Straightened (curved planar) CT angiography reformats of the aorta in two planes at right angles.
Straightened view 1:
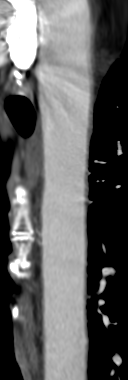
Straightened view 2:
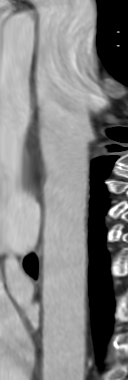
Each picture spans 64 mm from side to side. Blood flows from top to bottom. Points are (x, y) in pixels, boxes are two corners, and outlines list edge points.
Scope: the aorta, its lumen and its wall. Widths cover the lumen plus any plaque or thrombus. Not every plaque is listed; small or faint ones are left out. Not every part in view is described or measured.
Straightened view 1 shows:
Aorta from the ascending part to the descending thoracic part (31, 0)-(93, 379): single lumen, without aneurysm or stenosis, greatest width here about 26 mm. Non-calcified plaque or thrombus: (86, 191).
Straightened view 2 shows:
Aorta from the ascending part to the descending thoracic part (32, 0)-(100, 379): not aneurysmal, dissected or narrowed, greatest width here about 28 mm.
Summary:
No aneurysm, dissection or stenosis here. Atherosclerosis, with non-calcified plaque or thrombus.